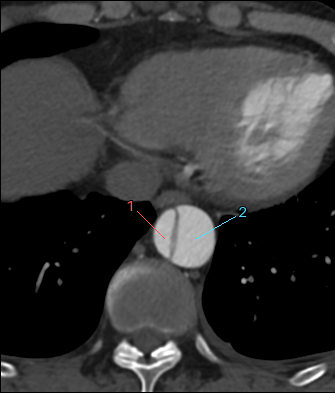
Axial CT angiogram image of the chest.
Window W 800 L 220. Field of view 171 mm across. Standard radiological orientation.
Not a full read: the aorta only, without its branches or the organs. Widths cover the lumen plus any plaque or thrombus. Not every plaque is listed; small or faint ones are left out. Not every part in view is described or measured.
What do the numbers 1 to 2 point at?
1. True lumen of the descending thoracic aorta.
2. False lumen of the descending thoracic aorta.
Dissection of the descending thoracic aorta.